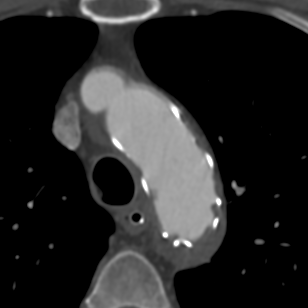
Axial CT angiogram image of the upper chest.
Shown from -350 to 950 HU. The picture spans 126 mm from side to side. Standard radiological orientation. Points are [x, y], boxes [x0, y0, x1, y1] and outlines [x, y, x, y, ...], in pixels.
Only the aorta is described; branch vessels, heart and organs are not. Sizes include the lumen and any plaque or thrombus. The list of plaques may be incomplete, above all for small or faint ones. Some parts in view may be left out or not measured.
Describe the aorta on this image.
Aortic arch: outline [112, 70, 150, 86, 170, 101, 171, 115, 186, 137, 201, 149, 219, 180, 224, 232, 205, 262, 176, 267, 154, 248, 148, 181, 135, 158, 123, 150, 120, 139, 105, 127, 104, 118, 91, 113, 81, 100, 85, 89, 92, 88]
- finding: dissection, with two lumens
- size: seen along its length, about 30 mm in width
- true lumen: [172, 169], near 480 HU
- false lumen: [197, 254], about 40 HU
Bright stent struts ring the lumen.